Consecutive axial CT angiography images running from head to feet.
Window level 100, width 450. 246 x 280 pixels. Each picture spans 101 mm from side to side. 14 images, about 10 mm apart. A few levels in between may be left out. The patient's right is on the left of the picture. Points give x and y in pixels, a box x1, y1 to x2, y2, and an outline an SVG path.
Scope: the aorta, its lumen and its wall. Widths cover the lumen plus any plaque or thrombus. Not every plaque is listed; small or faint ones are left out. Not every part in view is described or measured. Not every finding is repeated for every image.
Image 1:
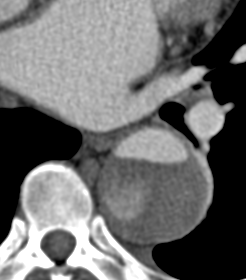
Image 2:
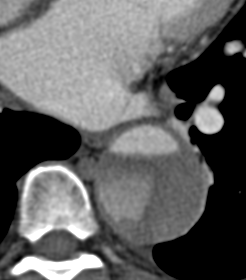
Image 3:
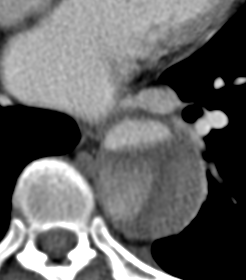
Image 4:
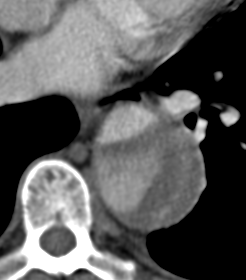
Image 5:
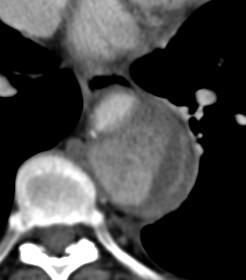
Image 3. Descending aorta x1=99 y1=120 x2=204 y2=238: dissected, with a true and a false lumen, measuring 51 by 42 mm. True lumen: (x=130, y=133), on the anterior side. False lumen: (x=107, y=186), on the right side; (x=119, y=207), on the right posterior side. Non-calcified wall material: (x=104, y=196), on the right side; (x=175, y=192), along the left posterior wall.
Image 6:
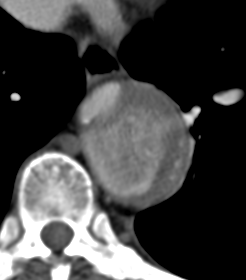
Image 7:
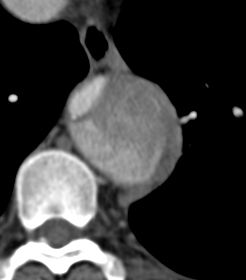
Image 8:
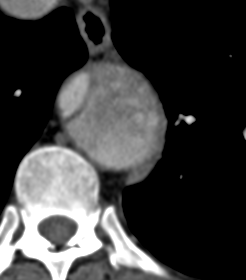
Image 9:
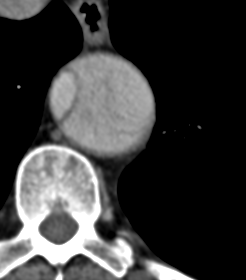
Image 6. Descending aorta x1=81 y1=83 x2=186 y2=204: dissection, about 42 mm wide, cut at a slant. True lumen: (x=103, y=101), on the right anterior side. False lumen: (x=104, y=171), on the right posterior side; (x=155, y=133), on the left side. Non-calcified wall material: (x=158, y=109), along the left anterior wall.
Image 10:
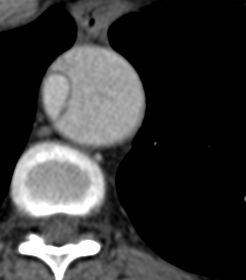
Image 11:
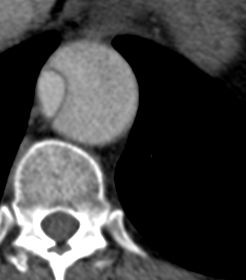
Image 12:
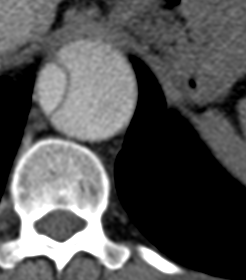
Image 12. Aorta x1=36 y1=39 x2=134 y2=139: dissected, with a true and a false lumen, diameter about 41 mm. True lumen: (x=52, y=85), on the right side. False lumen: (x=100, y=98), about 160 HU.
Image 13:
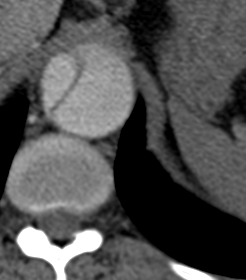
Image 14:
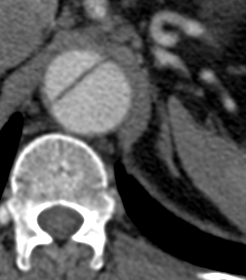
Image 14. Aorta x1=46 y1=49 x2=129 y2=134: dissection, about 35 mm across. True lumen: (x=65, y=70), along the right anterior wall. False lumen: (x=98, y=102), on the left posterior side, near 170 HU.
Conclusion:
Dissection of the descending aorta, seen from images 1 to 14, widest on image 1 (short axis about 46 mm).